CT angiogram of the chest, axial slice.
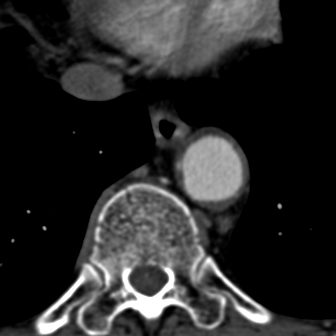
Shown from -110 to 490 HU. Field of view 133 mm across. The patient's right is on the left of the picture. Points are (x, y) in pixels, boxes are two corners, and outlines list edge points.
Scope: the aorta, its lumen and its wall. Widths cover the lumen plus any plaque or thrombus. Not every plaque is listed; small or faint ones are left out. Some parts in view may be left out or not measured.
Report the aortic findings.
Descending aorta (183, 137)-(240, 199): not aneurysmal, dissected or narrowed, 25 x 23 mm.